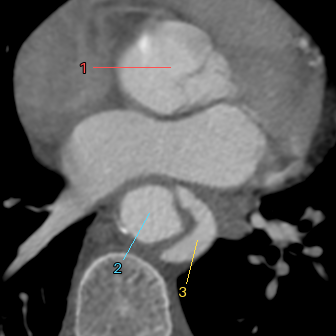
Transverse CT angiography image through the chest.
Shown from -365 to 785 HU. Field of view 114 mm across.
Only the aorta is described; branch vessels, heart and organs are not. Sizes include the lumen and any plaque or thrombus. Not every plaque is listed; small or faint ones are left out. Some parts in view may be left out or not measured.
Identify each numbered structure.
1. Patent lumen of the proximal ascending aorta.
2. True lumen of the descending aorta.
3. False lumen of the descending aorta.
Dissection of the descending aorta. The ascending aorta is spared here and on the rest of the scan: Stanford type B.